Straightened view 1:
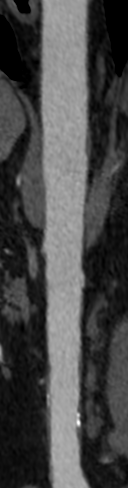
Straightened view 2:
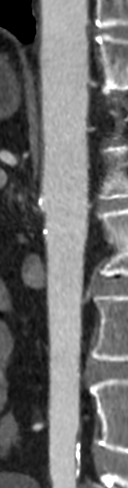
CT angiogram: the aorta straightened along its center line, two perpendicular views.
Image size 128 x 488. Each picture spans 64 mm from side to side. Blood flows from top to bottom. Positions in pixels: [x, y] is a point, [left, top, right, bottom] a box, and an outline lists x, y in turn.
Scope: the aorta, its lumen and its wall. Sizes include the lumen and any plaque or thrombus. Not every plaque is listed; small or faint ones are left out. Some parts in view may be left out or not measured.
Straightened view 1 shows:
Aorta from the descending thoracic part to the abdominal part: [42, 0, 89, 487]
- finding: no aneurysm, dissection or stenosis
- size: up to about 22 mm wide on this picture
- calcified plaque: [78, 422]
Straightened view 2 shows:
Aorta from the descending thoracic part to the abdominal part: [37, 0, 89, 487]
- finding: not aneurysmal, dissected or narrowed
- size: up to about 23 mm wide on this picture
- calcified plaque: [40, 201]; [45, 231]; [78, 455]
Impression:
No aneurysm, dissection or stenosis here. Atherosclerosis, with aortic wall calcification.